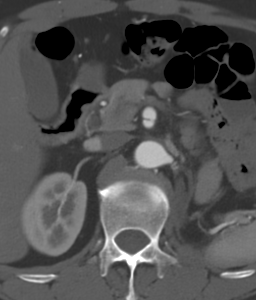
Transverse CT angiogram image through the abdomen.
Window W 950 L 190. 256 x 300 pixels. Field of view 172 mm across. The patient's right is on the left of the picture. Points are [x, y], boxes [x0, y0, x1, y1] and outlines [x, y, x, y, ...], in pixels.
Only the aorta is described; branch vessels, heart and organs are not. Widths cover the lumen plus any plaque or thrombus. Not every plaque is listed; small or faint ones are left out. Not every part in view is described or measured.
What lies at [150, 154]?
Lumen of the abdominal aorta.
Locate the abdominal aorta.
[135, 141, 171, 167].
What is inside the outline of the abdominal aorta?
Lumen: near 410 HU.
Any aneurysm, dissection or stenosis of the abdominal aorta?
Normal.
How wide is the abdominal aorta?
About 18 mm wide, cut at a slant.